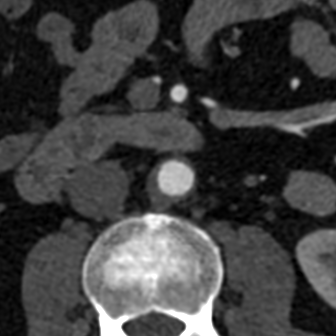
Transverse CT angiography image through the abdomen.
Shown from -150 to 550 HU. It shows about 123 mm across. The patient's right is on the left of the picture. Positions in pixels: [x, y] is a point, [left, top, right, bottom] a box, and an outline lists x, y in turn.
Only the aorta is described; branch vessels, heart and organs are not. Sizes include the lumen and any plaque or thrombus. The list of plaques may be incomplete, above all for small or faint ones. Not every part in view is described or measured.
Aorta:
Abdominal aorta outline [159, 162, 186, 164, 194, 175, 194, 185, 165, 207, 155, 207, 147, 196, 147, 179]: no aneurysm, dissection or stenosis, short axis about 15 mm (oblique cut). Contrast-filled lumen: [174, 178], along the left anterior wall, about 370 HU. Non-calcified plaque or thrombus: outline [157, 164, 161, 166, 157, 172, 159, 189, 175, 197, 164, 207, 155, 207, 147, 195, 147, 180], along the right posterior wall.
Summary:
No aneurysm, dissection or stenosis here. Atherosclerosis, with non-calcified plaque or thrombus.